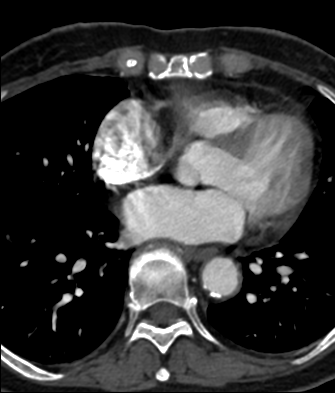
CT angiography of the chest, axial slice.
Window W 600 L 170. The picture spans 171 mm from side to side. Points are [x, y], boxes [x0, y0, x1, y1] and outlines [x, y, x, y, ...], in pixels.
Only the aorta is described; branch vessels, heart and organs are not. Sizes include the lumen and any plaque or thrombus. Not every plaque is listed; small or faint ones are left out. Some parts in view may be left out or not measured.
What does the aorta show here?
Descending aorta [199, 255, 241, 298]: no aneurysm, dissection or stenosis, 23 x 22 mm. Contrast-filled lumen: outline [215, 259, 228, 259, 235, 269, 236, 283, 227, 294, 219, 292, 216, 294, 204, 285, 203, 274, 207, 266], near 300 HU. Non-calcified plaque or thrombus: outline [232, 259, 241, 271, 240, 286, 233, 294, 231, 292, 237, 283, 237, 273, 232, 265], on the left side, about 100 HU. Wall calcification: [213, 294], along the posterior wall.